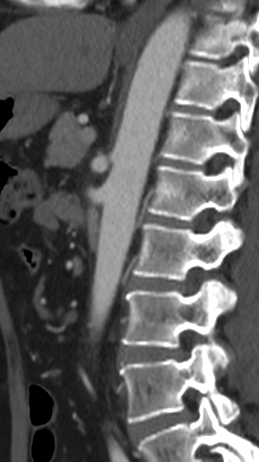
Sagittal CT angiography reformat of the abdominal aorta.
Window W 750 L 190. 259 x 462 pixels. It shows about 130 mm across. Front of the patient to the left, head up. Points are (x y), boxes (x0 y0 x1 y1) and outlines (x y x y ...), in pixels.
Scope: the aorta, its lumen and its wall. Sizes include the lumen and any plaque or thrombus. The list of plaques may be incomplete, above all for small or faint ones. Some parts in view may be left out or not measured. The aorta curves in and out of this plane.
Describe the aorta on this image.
Aorta from the descending thoracic part to the abdominal part outline (170 19 181 19 189 28 185 30 180 61 158 118 144 180 138 190 136 215 122 273 100 318 100 325 95 325 95 316 91 313 103 221 103 202 98 198 98 192 114 168 112 158 143 50): normal, greatest width here about 18 mm.